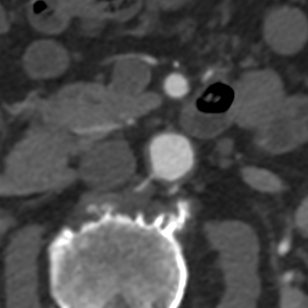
Axial CT angiography image of the abdomen.
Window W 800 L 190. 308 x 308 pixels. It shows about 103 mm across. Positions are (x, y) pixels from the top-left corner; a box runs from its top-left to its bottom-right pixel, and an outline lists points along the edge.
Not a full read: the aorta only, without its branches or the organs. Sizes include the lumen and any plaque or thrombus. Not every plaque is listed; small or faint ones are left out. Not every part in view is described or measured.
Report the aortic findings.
[{"segment": "abdominal aorta", "location": "outline (161, 132) (185, 136) (194, 151) (192, 168) (177, 181) (157, 179) (151, 173) (149, 144)", "finding": "single lumen, without aneurysm or stenosis", "size": "17 x 15 mm"}]